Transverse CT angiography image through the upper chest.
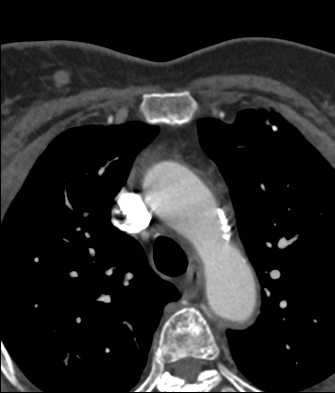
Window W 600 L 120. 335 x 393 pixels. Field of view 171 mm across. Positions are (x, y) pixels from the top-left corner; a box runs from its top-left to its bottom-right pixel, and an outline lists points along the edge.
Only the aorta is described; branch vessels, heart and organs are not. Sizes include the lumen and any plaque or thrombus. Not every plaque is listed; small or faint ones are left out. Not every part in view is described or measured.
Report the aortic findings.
Aortic arch: outline (161, 161) (177, 162) (185, 166) (207, 187) (216, 204) (224, 213) (230, 227) (233, 245) (252, 267) (258, 284) (258, 311) (254, 319) (244, 328) (229, 326) (219, 329) (207, 319) (203, 311) (204, 268) (202, 260) (190, 240) (148, 206) (144, 197) (144, 176) (153, 165)
- finding: not aneurysmal, dissected or narrowed
- size: cut lengthwise, about 28 mm wide
- non-calcified plaque or thrombus: outline (204, 298) (206, 298) (211, 312) (229, 321) (245, 321) (252, 314) (255, 305) (258, 306) (257, 315) (244, 328) (227, 326) (219, 329) (204, 314)
- wall calcification: (221, 214)